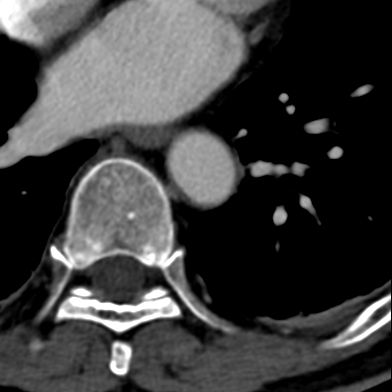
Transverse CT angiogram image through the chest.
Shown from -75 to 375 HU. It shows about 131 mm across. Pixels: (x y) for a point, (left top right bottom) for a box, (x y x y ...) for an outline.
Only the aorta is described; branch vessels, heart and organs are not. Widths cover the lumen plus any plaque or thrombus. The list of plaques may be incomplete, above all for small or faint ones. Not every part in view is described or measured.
Aorta:
Descending aorta outline (192 134 210 136 230 160 232 179 228 191 220 199 197 201 173 177 171 153 180 140): single lumen, without aneurysm or stenosis, measuring 24 by 19 mm.
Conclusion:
No aneurysm, dissection or stenosis here.